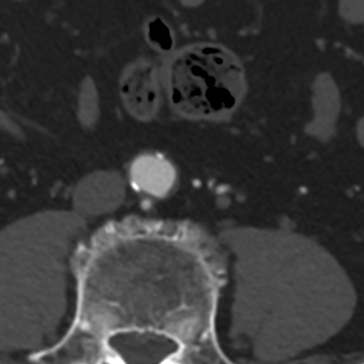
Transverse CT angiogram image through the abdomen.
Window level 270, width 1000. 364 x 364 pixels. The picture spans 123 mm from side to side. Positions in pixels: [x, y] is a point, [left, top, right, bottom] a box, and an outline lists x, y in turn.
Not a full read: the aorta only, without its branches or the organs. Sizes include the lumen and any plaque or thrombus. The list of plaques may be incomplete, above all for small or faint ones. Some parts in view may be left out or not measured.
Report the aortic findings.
[{"segment": "abdominal aorta", "location": "outline [154, 157, 162, 157, 172, 169, 172, 181, 162, 193, 136, 189, 132, 185, 132, 165, 138, 159]", "finding": "single lumen, without aneurysm or stenosis", "size": "measuring 15 by 12 mm", "calcified plaque": "[135, 186], along the right posterior wall"}]